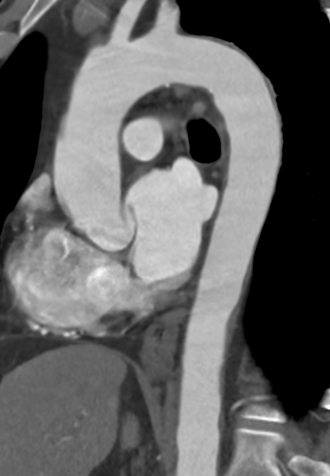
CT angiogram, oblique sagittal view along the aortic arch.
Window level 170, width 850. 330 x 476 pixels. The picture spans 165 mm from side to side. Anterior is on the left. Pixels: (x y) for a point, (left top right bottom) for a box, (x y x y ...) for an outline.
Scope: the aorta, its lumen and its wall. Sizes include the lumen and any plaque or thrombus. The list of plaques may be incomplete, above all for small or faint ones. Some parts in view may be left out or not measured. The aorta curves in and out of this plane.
Findings:
Aorta from the ascending part to the diaphragm outline (156 26 174 26 179 36 220 43 248 59 262 77 279 126 272 191 225 325 215 475 175 475 185 341 228 185 230 137 213 94 200 84 172 81 127 108 117 132 121 221 74 221 54 184 58 138 90 51 111 38 137 40): no aneurysm, dissection or stenosis, up to about 32 mm wide on this picture.
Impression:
No aneurysm, dissection or stenosis here.